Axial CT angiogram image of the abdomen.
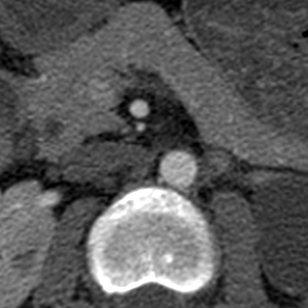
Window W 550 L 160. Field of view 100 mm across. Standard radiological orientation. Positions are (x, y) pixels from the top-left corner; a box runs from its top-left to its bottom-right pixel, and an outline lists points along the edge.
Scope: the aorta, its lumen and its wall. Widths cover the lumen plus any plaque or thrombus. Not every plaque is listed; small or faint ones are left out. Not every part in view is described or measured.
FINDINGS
Abdominal aorta (159, 151)-(196, 189): no aneurysm, dissection or stenosis, measuring 13 by 12 mm.
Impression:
No aneurysm, dissection or stenosis here.